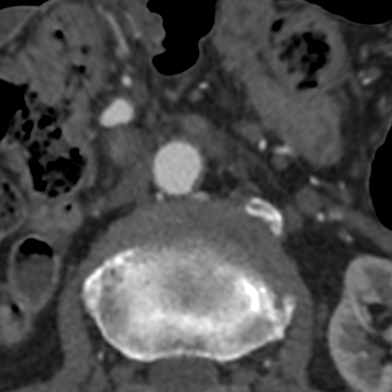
Transverse CT angiography image through the abdomen.
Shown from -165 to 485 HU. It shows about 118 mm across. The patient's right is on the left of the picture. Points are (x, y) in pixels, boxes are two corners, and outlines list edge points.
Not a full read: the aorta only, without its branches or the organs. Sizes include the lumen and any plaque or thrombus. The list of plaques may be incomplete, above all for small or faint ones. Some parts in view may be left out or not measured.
Findings:
Abdominal aorta outline (168, 144) (186, 144) (198, 156) (198, 173) (184, 192) (168, 192) (156, 180) (154, 162): not aneurysmal, dissected or narrowed, measuring 15 by 13 mm. Patent lumen: about 280 HU.
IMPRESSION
No aneurysm, dissection or stenosis here.